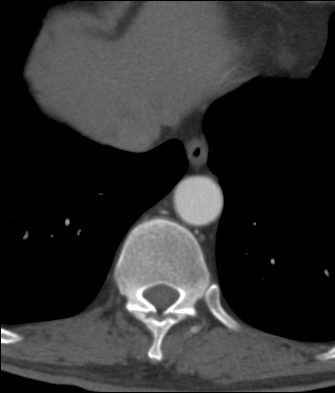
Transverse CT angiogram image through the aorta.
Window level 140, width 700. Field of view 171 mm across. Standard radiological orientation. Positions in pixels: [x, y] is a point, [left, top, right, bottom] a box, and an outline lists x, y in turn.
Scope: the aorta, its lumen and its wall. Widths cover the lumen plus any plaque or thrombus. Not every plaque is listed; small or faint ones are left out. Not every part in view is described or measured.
Findings:
Aorta outline [193, 177, 209, 179, 218, 188, 220, 194, 219, 211, 214, 218, 201, 224, 186, 222, 178, 212, 176, 205, 178, 186, 185, 179]: single lumen, without aneurysm or stenosis, about 24 mm across. Lumen: near 290 HU.
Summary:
No aneurysm, dissection or stenosis here.